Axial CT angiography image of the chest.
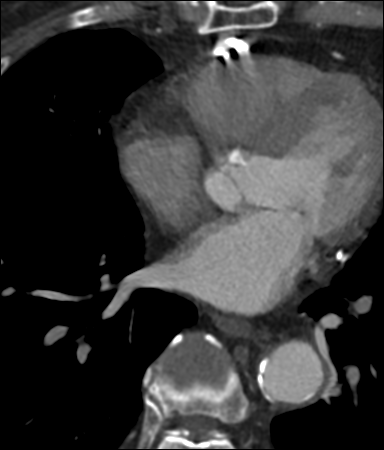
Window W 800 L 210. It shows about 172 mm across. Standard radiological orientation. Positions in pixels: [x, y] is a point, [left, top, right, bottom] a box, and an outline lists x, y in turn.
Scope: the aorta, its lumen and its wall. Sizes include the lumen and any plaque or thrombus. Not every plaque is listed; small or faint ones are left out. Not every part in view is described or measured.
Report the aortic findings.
Descending aorta [257, 342, 321, 401]: not aneurysmal, dissected or narrowed, diameter about 28 mm. Lumen: about 290 HU. Calcified plaque: [262, 365], on the right side.